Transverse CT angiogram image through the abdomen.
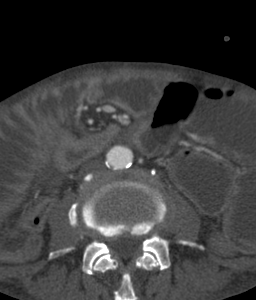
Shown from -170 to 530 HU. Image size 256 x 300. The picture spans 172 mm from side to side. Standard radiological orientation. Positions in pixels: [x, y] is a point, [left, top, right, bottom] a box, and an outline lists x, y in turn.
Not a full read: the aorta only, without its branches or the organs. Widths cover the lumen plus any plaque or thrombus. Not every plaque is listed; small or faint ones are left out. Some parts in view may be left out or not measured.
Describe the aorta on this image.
[{"segment": "abdominal aorta", "location": "[105, 146, 134, 170]", "finding": "no aneurysm, dissection or stenosis", "size": "measuring 21 by 17 mm", "contrast-filled lumen": "[118, 156]", "wall calcification": "[107, 163], on the right side; [128, 165], on the left posterior side"}]